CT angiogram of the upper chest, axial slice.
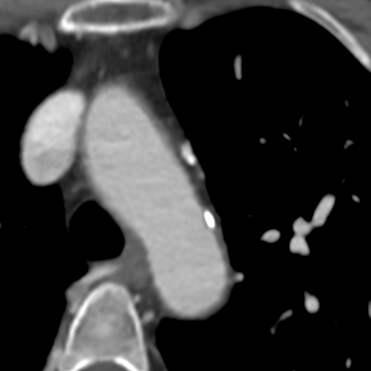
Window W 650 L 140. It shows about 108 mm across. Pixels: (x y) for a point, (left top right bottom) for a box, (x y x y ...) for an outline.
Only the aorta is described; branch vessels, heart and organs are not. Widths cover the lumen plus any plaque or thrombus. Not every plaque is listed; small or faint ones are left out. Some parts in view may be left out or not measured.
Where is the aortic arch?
Outline (104 90 122 90 146 114 183 171 192 197 200 205 213 208 220 218 220 234 215 243 224 265 224 285 217 299 196 313 180 313 163 298 154 282 143 239 106 202 92 179 85 123 92 102).
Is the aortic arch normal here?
Not aneurysmal, dissected or narrowed.
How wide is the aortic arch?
Cut lengthwise, about 23 mm wide.
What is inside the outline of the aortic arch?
Lumen: about 270 HU. Calcified plaque: (210 220).